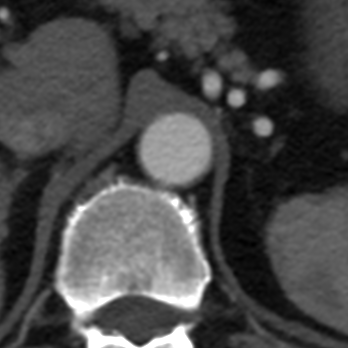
CT angiogram of the aorta, axial slice.
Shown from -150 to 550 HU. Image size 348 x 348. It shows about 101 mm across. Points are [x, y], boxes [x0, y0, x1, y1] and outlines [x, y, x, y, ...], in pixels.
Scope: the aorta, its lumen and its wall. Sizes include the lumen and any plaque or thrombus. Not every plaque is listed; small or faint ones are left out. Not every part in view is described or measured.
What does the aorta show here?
Aorta: [143, 115, 209, 181]
- finding: single lumen, without aneurysm or stenosis
- size: about 20 mm across